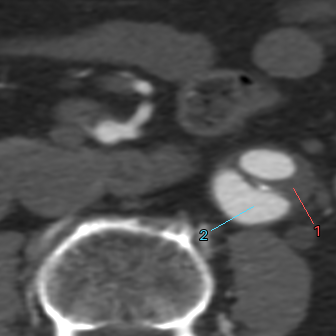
Transverse CT angiography image through the abdomen.
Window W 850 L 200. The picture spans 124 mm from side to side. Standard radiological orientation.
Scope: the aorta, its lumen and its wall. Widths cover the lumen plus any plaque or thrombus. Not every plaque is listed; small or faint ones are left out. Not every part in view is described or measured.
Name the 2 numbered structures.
1. Non-calcified wall material in the abdominal aorta.
2. True lumen of the abdominal aorta.
Dissection of the abdominal aorta.